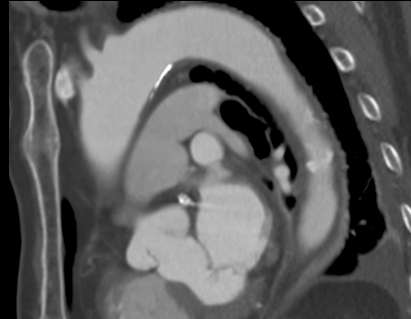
Oblique sagittal (candy-cane) CT angiogram reformat of the thoracic aorta.
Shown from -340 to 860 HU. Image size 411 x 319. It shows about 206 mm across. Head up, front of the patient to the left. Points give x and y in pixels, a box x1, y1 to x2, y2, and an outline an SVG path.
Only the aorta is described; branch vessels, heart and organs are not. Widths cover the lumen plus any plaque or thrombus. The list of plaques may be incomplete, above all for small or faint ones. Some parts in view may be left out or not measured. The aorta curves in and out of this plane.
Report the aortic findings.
Proximal ascending aorta x1=134 y1=205 x2=188 y2=231: no aneurysm, dissection or stenosis, cut off-center by this plane.
Aorta from the ascending part to the descending thoracic part outline M173 3H213L257 20L276 38L279 58L298 70L323 108L337 140L343 207L316 262L284 263L300 206L299 160L259 93L217 61L194 56L163 75L109 176L87 153L79 86L93 71L89 58L111 35L126 33L138 18Z: single lumen, without dissection or stenosis; this cut does not show the true width, greatest width here about 33 mm. Contrast-filled lumen: outline M188 5L228 10L262 30L307 101L304 121H317L328 143L301 139L288 113L235 71L186 56L166 60L144 92L117 166L109 174L99 169L80 126L79 86L93 74L89 58L111 35Z, about 460 HU. Non-calcified plaque or thrombus: (x=298, y=254); (x=326, y=132); (x=338, y=180). Wall calcification: (x=168, y=68).